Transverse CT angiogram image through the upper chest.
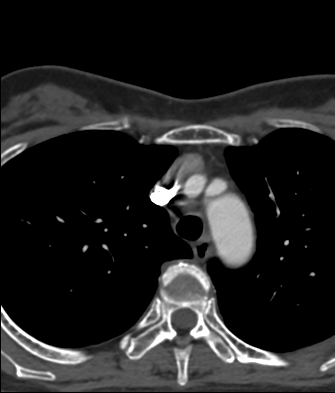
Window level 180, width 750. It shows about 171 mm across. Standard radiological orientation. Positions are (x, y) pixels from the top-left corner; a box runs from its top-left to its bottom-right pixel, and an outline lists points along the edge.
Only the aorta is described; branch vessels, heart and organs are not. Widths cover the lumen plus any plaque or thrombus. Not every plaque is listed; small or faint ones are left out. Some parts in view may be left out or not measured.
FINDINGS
Aortic arch outline (220, 198) (237, 199) (247, 214) (251, 229) (251, 246) (241, 260) (228, 260) (221, 254) (212, 233) (210, 223) (212, 203): not aneurysmal, dissected or narrowed, short axis about 20 mm (oblique cut).
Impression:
No aneurysm, dissection or stenosis here.